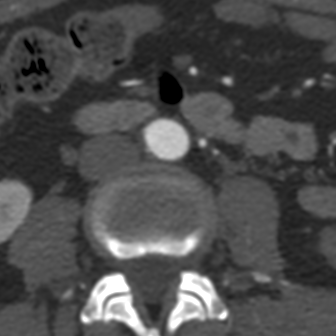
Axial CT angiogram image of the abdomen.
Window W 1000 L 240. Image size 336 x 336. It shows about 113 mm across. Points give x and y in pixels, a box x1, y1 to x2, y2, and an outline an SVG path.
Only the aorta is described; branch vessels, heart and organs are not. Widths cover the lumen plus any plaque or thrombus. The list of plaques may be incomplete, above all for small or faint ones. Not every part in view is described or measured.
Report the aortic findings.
Abdominal aorta x1=144 y1=119 x2=187 y2=160: single lumen, without aneurysm or stenosis, diameter about 15 mm.